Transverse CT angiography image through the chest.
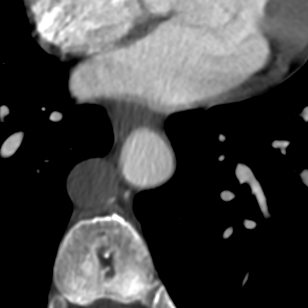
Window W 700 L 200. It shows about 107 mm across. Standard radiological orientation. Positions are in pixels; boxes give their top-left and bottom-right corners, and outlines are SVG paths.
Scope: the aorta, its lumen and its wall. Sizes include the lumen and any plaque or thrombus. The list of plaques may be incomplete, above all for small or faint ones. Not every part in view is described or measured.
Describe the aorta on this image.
Descending thoracic aorta x1=119 y1=128 x2=172 y2=187: single lumen, without aneurysm or stenosis, measuring 21 by 19 mm. Contrast-filled lumen: near 340 HU.